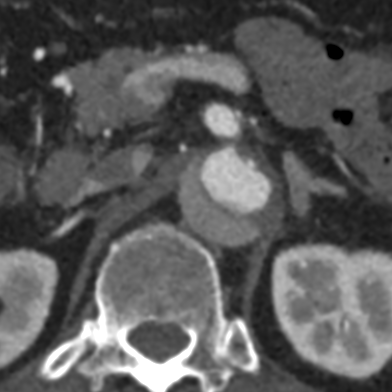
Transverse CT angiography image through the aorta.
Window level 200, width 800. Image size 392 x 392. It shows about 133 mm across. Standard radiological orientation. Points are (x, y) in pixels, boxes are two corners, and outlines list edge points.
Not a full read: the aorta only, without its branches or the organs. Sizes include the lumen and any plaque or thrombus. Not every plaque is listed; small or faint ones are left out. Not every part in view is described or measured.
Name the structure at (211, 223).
False lumen of the aorta.
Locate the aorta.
Outline (221, 143) (247, 151) (259, 163) (275, 193) (271, 223) (257, 237) (247, 241) (211, 241) (185, 221) (181, 173) (191, 161) (213, 153).
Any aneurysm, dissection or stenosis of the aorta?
Dissected, with a true and a false lumen.
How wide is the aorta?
34 x 31 mm.
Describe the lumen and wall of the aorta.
True lumen: outline (227, 145) (236, 148) (234, 156) (247, 169) (254, 167) (269, 180) (271, 191) (262, 208) (236, 214) (215, 202) (196, 179) (194, 170) (211, 153), on the anterior side. False lumen: outline (187, 168) (192, 169) (194, 186) (209, 207) (224, 211) (234, 222) (250, 226) (272, 214) (271, 223) (257, 237) (247, 241) (221, 243) (219, 237) (217, 241) (207, 239) (190, 226) (193, 221) (185, 211) (182, 181), along the right posterior wall, about 170 HU. Non-calcified wall material: (254, 217), on the left posterior side.